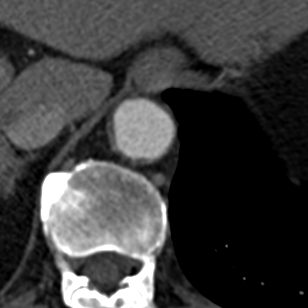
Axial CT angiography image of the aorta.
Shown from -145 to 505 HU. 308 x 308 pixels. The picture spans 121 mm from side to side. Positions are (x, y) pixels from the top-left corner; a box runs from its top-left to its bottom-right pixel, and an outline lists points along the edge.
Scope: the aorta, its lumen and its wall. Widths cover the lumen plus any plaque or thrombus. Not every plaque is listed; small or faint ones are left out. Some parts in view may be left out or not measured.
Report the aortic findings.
Aorta (109, 101)-(171, 156): single lumen, without aneurysm or stenosis, measuring 25 by 22 mm. Non-calcified plaque or thrombus: (112, 127), on the right side.